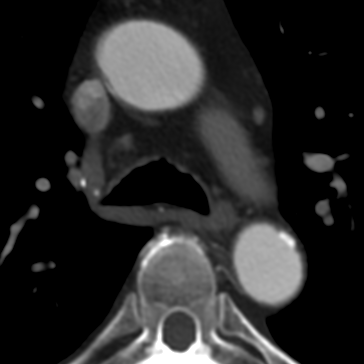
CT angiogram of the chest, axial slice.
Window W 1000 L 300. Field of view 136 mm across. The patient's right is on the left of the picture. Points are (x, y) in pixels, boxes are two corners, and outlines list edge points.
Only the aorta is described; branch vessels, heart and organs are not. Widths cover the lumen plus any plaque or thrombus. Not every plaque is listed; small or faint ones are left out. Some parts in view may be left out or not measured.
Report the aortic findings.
Ascending aorta: outline (128, 23) (160, 25) (176, 34) (191, 49) (198, 61) (198, 78) (193, 90) (183, 100) (167, 107) (144, 107) (129, 101) (117, 91) (102, 67) (104, 45) (119, 27)
- finding: single lumen, without aneurysm or stenosis
- size: about 34 mm across
Descending aorta: outline (252, 226) (270, 226) (275, 232) (288, 230) (297, 239) (297, 257) (301, 268) (299, 282) (278, 301) (266, 301) (253, 295) (244, 286) (237, 270) (237, 244) (241, 235)
- finding: not aneurysmal, dissected or narrowed
- size: 29 x 24 mm
- patent lumen: near 470 HU
- calcified plaque: (290, 242), on the left anterior side